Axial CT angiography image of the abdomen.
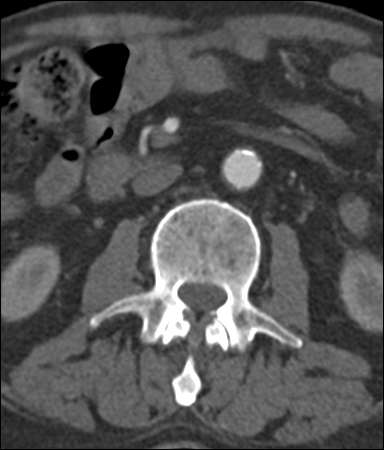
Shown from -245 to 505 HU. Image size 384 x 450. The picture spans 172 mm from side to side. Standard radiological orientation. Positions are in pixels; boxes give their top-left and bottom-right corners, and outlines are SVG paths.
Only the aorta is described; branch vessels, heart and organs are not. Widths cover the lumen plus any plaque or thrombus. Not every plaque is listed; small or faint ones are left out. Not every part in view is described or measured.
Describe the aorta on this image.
Abdominal aorta: x1=222 y1=149 x2=261 y2=186
- finding: not aneurysmal, dissected or narrowed
- size: diameter about 17 mm
- calcified plaque: (x=246, y=152), on the anterior side